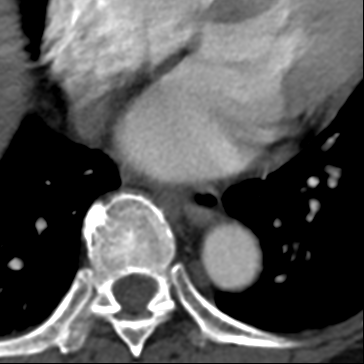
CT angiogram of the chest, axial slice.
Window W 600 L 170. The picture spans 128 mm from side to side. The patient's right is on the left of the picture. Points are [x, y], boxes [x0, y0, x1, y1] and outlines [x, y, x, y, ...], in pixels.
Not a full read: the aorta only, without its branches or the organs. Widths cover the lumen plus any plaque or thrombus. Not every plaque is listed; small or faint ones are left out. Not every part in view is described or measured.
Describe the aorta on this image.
Descending thoracic aorta outline [222, 225, 237, 225, 247, 231, 258, 250, 258, 266, 253, 277, 237, 287, 222, 287, 216, 283, 204, 264, 206, 237]: single lumen, without aneurysm or stenosis, 23 x 19 mm.